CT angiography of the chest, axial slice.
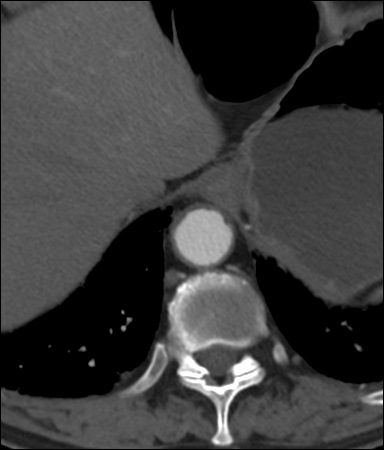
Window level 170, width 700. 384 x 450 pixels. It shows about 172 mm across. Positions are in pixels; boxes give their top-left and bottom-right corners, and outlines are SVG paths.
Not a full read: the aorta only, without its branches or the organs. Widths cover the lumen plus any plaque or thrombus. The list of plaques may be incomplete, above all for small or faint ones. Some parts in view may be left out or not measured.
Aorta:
Descending thoracic aorta x1=173 y1=206 x2=233 y2=266: no aneurysm, dissection or stenosis, measuring 28 by 27 mm. Contrast-filled lumen: (x=202, y=237), near 290 HU. Non-calcified wall material: (x=227, y=222), on the left anterior side.
IMPRESSION
No aneurysm, dissection or stenosis here. Non-calcified plaque or thrombus.